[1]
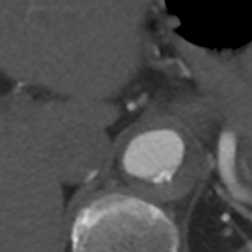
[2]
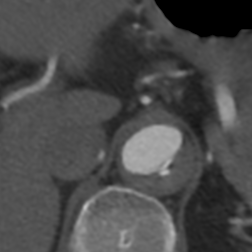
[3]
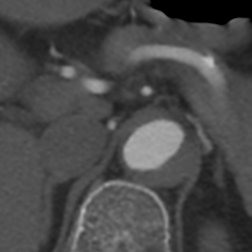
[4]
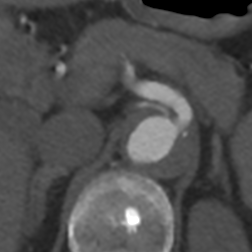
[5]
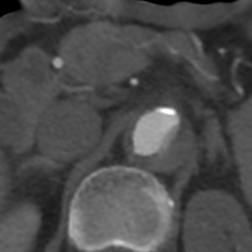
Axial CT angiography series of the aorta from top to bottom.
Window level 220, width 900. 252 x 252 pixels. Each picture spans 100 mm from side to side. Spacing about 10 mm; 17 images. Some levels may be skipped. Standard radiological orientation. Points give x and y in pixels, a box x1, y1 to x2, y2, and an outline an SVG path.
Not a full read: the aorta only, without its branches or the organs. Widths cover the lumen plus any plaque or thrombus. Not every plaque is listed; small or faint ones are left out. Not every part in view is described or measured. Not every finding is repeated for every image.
Image 1. Aorta x1=123 y1=129 x2=198 y2=196: dissection, measuring 31 by 26 mm. True lumen: (x=153, y=152), along the right anterior wall. False lumen: (x=185, y=175), on the left posterior side, near 50 HU.
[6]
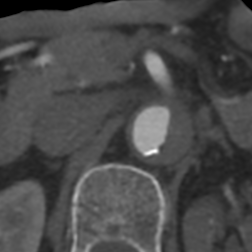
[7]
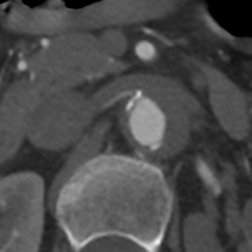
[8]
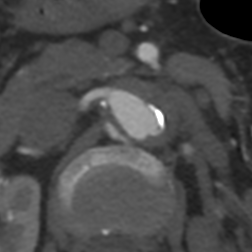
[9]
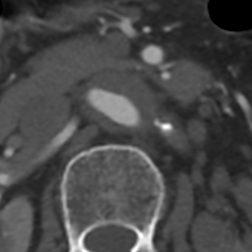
Image 6. Aorta x1=131 y1=101 x2=193 y2=164: dissection, with two lumens, 27 x 22 mm. True lumen: (x=150, y=128), on the right anterior side. False lumen: (x=178, y=142), on the left side, near 60 HU.
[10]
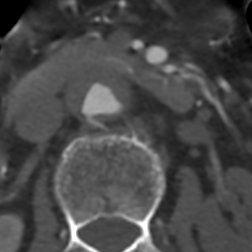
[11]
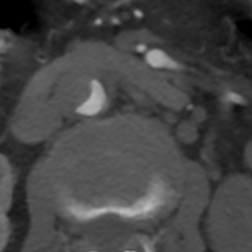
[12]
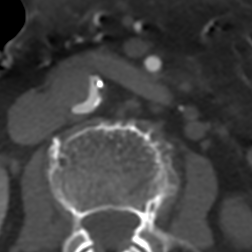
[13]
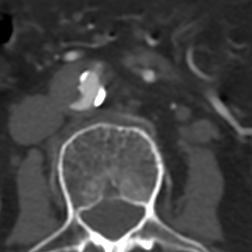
Image 10. Abdominal aorta x1=70 y1=69 x2=125 y2=123: dissected, with a true and a false lumen, diameter about 22 mm. True lumen: (x=99, y=99). False lumen: (x=84, y=85), nearly circumferential, about 60 HU.
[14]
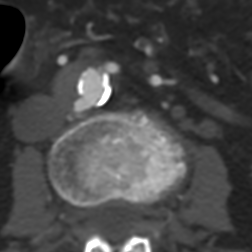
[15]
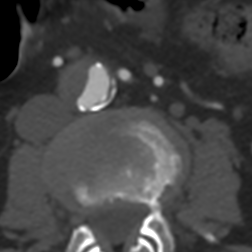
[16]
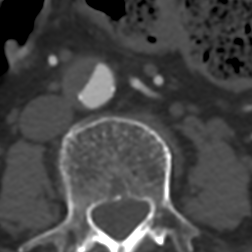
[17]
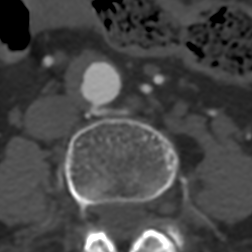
Image 16. Abdominal aorta x1=62 y1=57 x2=113 y2=108: dissection, 22 x 20 mm. True lumen: (x=98, y=89), on the left posterior side. False lumen: (x=78, y=74), on the right anterior side, about 50 HU.
IMPRESSION
Dissection of the aorta, seen from images 1 to 17, widest on image 2 (short axis about 26 mm).